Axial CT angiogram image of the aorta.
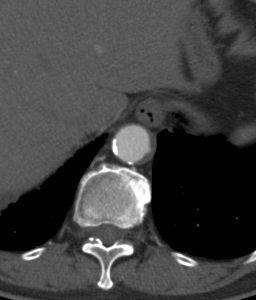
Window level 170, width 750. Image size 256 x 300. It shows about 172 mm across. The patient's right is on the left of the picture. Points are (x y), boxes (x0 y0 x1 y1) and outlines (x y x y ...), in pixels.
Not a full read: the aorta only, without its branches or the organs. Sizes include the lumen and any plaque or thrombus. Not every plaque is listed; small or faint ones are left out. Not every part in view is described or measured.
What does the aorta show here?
Aorta (112 122 157 164): not aneurysmal, dissected or narrowed, diameter about 30 mm. Contrast-filled lumen: outline (130 126 140 127 146 132 148 137 148 151 134 161 126 161 119 156 120 141 116 137 118 132 123 128). Non-calcified wall material: outline (132 122 140 122 149 126 155 133 157 139 157 147 153 156 146 162 140 164 135 164 135 161 149 151 149 137 147 132 140 126 125 125), along the left wall. Wall calcification: (115 150), along the right wall; (130 162), along the posterior wall.